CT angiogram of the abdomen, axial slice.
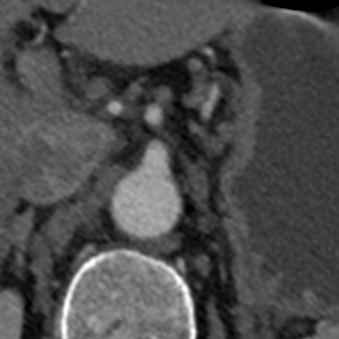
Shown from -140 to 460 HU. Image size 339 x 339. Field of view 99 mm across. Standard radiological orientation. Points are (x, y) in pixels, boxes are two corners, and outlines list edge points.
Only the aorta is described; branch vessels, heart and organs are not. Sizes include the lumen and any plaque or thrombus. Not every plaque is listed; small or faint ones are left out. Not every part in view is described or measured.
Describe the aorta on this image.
Abdominal aorta: outline (141, 168) (154, 168) (174, 188) (178, 201) (171, 225) (157, 234) (129, 232) (115, 216) (119, 186)
- finding: single lumen, without aneurysm or stenosis
- size: measuring 19 by 18 mm
- lumen: near 240 HU